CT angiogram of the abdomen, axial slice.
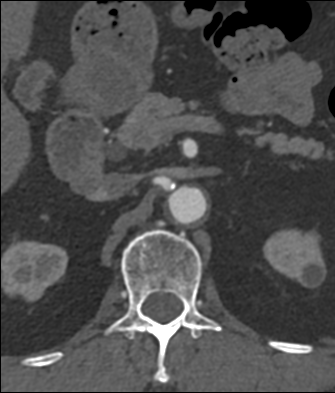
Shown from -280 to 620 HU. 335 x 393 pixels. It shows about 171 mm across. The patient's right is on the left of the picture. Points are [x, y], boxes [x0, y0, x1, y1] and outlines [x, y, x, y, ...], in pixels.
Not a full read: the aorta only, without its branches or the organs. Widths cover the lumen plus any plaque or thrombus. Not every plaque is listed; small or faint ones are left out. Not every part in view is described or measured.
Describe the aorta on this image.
Abdominal aorta [165, 181, 210, 227]: not aneurysmal, dissected or narrowed, 25 x 23 mm. Contrast-filled lumen: outline [184, 186, 198, 189, 206, 204, 203, 214, 188, 223, 177, 220, 169, 207, 169, 197], near 340 HU. Non-calcified plaque or thrombus: outline [183, 181, 198, 183, 206, 190, 210, 199, 210, 208, 206, 218, 191, 227, 188, 227, 187, 224, 199, 219, 204, 214, 207, 204, 198, 188, 177, 186], along the left wall, near 30 HU. Calcified plaque: [172, 186], on the right anterior side.